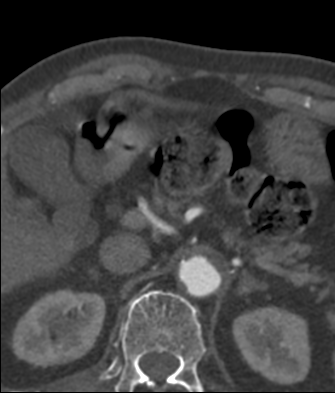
Axial CT angiogram image of the aorta.
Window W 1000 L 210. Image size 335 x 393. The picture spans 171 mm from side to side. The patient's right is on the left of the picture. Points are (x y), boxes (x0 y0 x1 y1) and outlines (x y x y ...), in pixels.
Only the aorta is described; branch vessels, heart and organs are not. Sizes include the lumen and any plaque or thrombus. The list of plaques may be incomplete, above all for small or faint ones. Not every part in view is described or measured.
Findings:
Aorta (177 255 220 298): no aneurysm, dissection or stenosis, 24 x 20 mm.
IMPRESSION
No aneurysm, dissection or stenosis here.